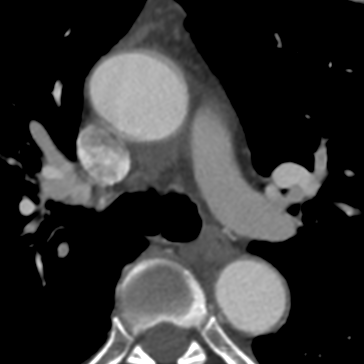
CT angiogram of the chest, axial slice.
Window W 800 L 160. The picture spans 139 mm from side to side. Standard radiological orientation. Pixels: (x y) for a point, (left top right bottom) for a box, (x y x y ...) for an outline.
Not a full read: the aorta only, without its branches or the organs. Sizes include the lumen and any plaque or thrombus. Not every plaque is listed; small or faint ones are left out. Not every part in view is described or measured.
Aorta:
Ascending aorta (91 53 186 140): borderline calibre; not dissected or narrowed, measuring 38 by 31 mm. Contrast-filled lumen: near 320 HU.
Descending aorta (216 261 287 332): single lumen, without aneurysm or stenosis, 29 x 25 mm.
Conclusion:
Borderline calibre of the ascending aorta.